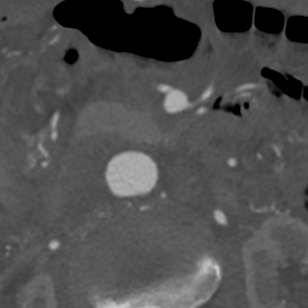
CT angiography of the abdomen, axial slice.
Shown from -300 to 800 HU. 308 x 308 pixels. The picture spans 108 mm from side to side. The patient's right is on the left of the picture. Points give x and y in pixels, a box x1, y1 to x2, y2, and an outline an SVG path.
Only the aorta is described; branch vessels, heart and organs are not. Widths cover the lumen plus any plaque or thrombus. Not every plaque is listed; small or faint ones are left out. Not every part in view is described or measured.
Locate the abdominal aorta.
x1=108 y1=153 x2=157 y2=194.
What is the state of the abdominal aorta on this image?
Not aneurysmal, dissected or narrowed.
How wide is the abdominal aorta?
Measuring 18 by 15 mm.
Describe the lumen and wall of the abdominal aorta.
Patent lumen: about 420 HU.